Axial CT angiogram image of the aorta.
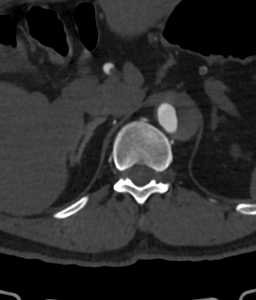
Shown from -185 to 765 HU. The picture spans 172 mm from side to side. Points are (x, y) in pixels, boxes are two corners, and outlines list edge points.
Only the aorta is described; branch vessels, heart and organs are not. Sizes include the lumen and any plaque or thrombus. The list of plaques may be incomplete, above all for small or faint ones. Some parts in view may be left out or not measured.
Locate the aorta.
(158, 95)-(200, 138).
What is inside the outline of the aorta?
True lumen: outline (162, 103) (167, 103) (174, 109) (176, 123) (172, 132) (167, 131) (158, 120) (158, 108), on the right side. False lumen: (188, 118), along the left wall, near 60 HU.
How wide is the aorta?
Measuring 31 by 27 mm.
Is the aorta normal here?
Dissection.